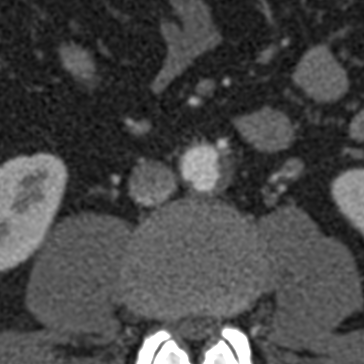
CT angiogram of the abdomen, axial slice.
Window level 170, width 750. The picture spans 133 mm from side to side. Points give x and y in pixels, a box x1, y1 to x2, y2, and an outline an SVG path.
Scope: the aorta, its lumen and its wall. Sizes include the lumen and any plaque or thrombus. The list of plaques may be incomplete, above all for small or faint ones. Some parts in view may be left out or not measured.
Findings:
Abdominal aorta x1=181 y1=145 x2=230 y2=194: single lumen, without aneurysm or stenosis, about 18 mm across. Lumen: outline M200 145L212 147L218 154L219 177L211 190L199 191L181 173L185 153Z. Non-calcified plaque or thrombus: outline M221 154L230 163V180L215 193L213 189L220 178L218 157Z, on the left side.
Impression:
No aneurysm, dissection or stenosis here. Non-calcified plaque or thrombus.